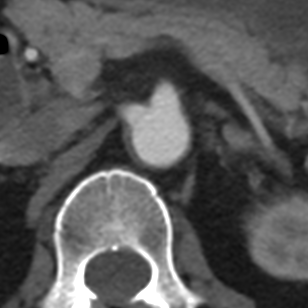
Axial CT angiography image of the aorta.
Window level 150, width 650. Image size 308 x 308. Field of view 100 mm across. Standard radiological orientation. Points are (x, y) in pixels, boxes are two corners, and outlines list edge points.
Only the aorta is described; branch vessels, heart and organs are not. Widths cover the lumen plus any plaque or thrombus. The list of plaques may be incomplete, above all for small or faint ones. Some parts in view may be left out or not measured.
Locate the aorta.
(125, 100)-(186, 165).
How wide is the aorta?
Measuring 21 by 20 mm.
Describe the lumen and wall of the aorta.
Patent lumen: near 290 HU. Non-calcified plaque or thrombus: (129, 139), on the right side, about 50 HU.
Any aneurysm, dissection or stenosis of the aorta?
Not aneurysmal, dissected or narrowed.